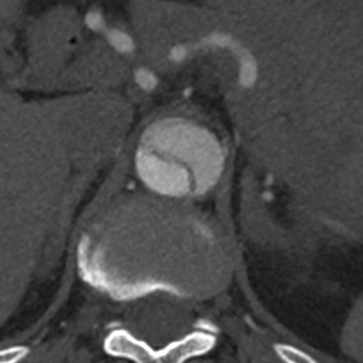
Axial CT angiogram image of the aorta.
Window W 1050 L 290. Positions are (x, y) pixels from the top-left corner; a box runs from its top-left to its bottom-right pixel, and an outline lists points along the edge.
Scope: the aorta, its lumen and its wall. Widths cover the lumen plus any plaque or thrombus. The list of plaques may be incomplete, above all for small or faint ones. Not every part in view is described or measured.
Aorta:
Aorta (135, 118)-(226, 198): dissected, with a true and a false lumen. True lumen: outline (142, 151) (168, 160) (180, 172) (178, 179) (184, 181) (188, 195) (177, 198) (151, 191) (135, 168) (135, 155), on the right posterior side. False lumen: outline (163, 118) (191, 121) (213, 134) (226, 149) (219, 179) (202, 196) (190, 195) (195, 188) (193, 177) (186, 183) (168, 159) (154, 150) (139, 149) (144, 130), along the left anterior wall, about 330 HU.
IMPRESSION
Dissection of the aorta.